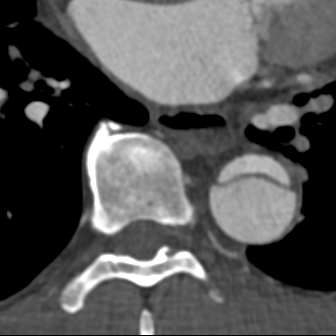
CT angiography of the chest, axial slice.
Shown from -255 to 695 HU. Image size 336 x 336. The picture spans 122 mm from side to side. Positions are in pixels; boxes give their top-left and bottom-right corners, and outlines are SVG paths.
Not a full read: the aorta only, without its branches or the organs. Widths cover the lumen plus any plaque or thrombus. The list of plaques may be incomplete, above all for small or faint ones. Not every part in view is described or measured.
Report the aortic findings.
Descending thoracic aorta x1=211 y1=154 x2=295 y2=241: dissection, about 31 mm across. True lumen: (x=255, y=164), on the anterior side. False lumen: outline M224 169L235 174L230 182L266 180L293 193L295 205L291 218L278 235L268 241H240L216 221L211 207V190L228 184L219 179Z, near 350 HU.